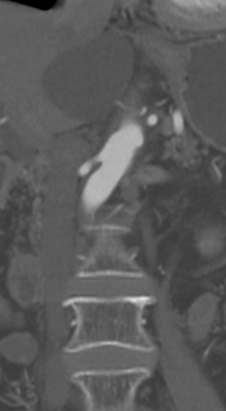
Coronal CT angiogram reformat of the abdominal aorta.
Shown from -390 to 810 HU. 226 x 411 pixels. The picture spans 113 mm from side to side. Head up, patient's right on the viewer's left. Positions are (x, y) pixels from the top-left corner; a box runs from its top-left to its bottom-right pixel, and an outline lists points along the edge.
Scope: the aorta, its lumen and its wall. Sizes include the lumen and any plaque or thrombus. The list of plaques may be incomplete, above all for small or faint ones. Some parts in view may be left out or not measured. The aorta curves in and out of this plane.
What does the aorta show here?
Abdominal aorta outline (125, 120) (131, 120) (141, 127) (142, 144) (134, 150) (125, 173) (114, 185) (109, 196) (94, 209) (86, 209) (82, 194) (88, 178) (95, 171) (98, 163) (97, 154): no aneurysm, dissection or stenosis, up to about 16 mm wide on this picture.